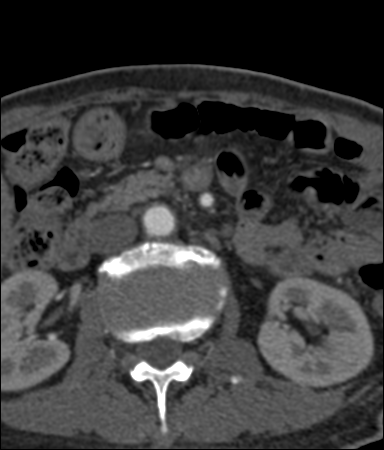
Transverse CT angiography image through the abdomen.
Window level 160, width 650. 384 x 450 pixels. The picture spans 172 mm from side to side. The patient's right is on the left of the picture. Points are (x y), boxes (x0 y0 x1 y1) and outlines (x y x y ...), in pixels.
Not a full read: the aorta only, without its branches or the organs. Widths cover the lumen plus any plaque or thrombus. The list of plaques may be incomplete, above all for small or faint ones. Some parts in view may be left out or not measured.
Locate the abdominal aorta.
(143 207 173 237).
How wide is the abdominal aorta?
Diameter about 14 mm.
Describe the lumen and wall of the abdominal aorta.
Contrast-filled lumen: about 290 HU.
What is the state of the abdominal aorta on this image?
No aneurysm, dissection or stenosis.